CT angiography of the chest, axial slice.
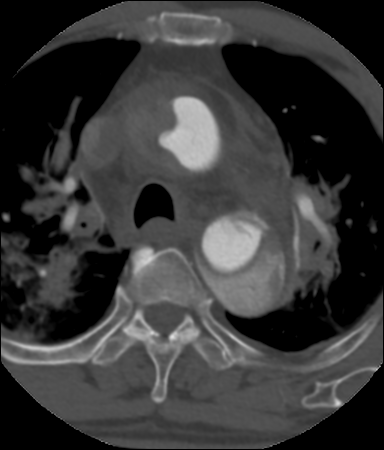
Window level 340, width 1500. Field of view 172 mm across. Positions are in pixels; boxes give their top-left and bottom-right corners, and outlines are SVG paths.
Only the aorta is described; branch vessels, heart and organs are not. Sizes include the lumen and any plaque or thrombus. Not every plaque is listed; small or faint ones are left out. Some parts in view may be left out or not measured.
Aorta:
Ascending aorta x1=117 y1=77 x2=219 y2=179: dissection, 47 x 45 mm. True lumen: outline M179 96L200 99L209 108L218 128V155L216 160L203 170H189L159 144V134L169 131L176 124L171 102Z, along the left wall, about 680 HU. False lumen: (x=145, y=114), on the right side, near 90 HU.
Descending aorta x1=197 y1=213 x2=284 y2=312: dissected, with a true and a false lumen, short axis about 38 mm (oblique cut). True lumen: (x=229, y=244), along the right anterior wall. False lumen: outline M261 216L268 218L278 233V258L284 270L279 272L277 265L272 270L267 283L270 299L263 308L257 312L231 311L206 283L198 266L197 248L215 270L233 273L254 258L264 239V230L269 227Z, along the posterior wall, about 340 HU.
IMPRESSION
Dissection of the ascending aorta and descending aorta. Stanford type A dissection, since it involves the ascending aorta.